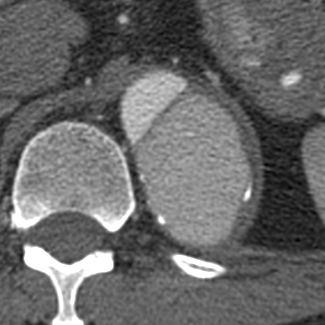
Transverse CT angiogram image through the aorta.
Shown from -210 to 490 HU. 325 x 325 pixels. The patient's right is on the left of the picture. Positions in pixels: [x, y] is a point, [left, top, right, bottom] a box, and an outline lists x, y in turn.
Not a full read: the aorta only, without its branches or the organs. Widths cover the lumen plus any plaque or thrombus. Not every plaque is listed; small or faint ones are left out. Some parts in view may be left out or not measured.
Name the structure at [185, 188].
False lumen of the aorta.
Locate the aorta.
[122, 69, 257, 246].
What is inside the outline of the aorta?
True lumen: outline [155, 69, 166, 69, 180, 76, 187, 88, 182, 89, 174, 100, 169, 98, 169, 105, 151, 121, 158, 123, 157, 128, 145, 131, 139, 142, 132, 142, 131, 132, 122, 128, 122, 98, 134, 79], along the right anterior wall, near 280 HU. False lumen: outline [185, 90, 206, 97, 234, 121, 250, 169, 232, 228, 212, 246, 182, 243, 168, 231, 168, 219, 149, 205, 152, 199, 145, 192, 143, 171, 132, 147, 148, 141, 151, 129, 170, 128, 156, 117, 167, 113], on the left posterior side, about 190 HU. Calcified plaque: [161, 220], along the right posterior wall; [247, 194], on the left posterior side.
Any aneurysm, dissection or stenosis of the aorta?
Dissection.